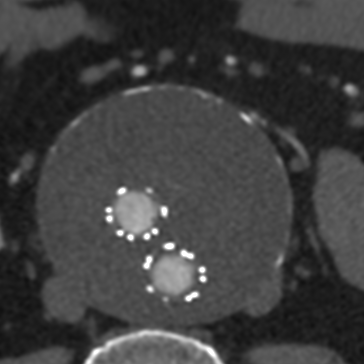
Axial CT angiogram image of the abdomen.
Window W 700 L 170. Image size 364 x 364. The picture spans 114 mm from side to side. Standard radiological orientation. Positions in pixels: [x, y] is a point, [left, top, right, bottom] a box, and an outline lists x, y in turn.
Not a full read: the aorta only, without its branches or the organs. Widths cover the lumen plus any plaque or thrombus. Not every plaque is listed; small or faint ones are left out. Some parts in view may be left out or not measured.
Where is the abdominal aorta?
[46, 82, 288, 322].
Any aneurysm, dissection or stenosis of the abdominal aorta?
Aneurysmal.
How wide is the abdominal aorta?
78 x 76 mm.
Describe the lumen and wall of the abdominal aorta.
Lumen: outline [130, 190, 156, 196, 159, 220, 149, 232, 131, 233, 114, 224, 114, 208], on the right side; outline [164, 254, 181, 256, 183, 261, 188, 259, 194, 264, 190, 272, 195, 277, 192, 287, 174, 294, 172, 300, 167, 299, 170, 293, 159, 285, 155, 276], on the posterior side. Non-calcified plaque or thrombus: [219, 186]. Wall calcification: [246, 118], on the left anterior side. A stent is in place; its struts show as bright spots around the lumen.